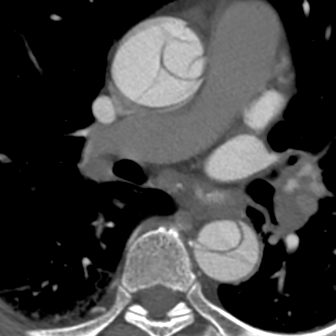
Axial CT angiogram image of the chest.
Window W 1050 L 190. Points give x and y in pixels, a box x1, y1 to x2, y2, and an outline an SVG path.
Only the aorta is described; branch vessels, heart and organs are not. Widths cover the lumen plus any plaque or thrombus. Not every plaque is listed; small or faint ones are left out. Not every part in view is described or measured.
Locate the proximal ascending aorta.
Outline M158 18L185 21V25L198 38L202 45V80L186 99L175 104H138L126 97L114 82V58L121 45L134 32V28Z.
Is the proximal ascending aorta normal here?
Dissection.
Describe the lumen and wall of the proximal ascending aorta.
True lumen: outline M169 18L185 21L187 35L198 39L202 45V53L197 56L203 58L202 71L193 80L181 79V73L173 74L164 62V42L169 33L181 34L179 30L171 27Z, on the left anterior side. False lumen: (x=129, y=70), along the right posterior wall, about 450 HU.
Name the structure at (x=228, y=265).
False lumen of the descending aorta.
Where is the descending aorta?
Outline M223 220H240L245 223L255 233L258 243L257 262L248 274L236 281H220L208 276L194 257L193 242L198 233L206 225Z.
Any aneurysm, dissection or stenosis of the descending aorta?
Dissection.
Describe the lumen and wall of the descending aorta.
True lumen: (x=219, y=235), on the right anterior side, near 420 HU. False lumen: (x=228, y=265), along the left posterior wall, near 390 HU.
The ascending aorta is involved: Stanford type A.